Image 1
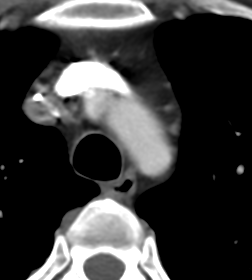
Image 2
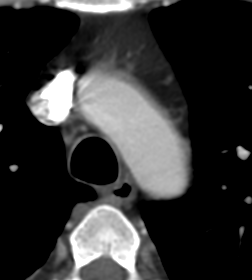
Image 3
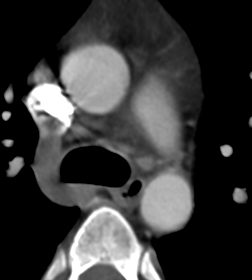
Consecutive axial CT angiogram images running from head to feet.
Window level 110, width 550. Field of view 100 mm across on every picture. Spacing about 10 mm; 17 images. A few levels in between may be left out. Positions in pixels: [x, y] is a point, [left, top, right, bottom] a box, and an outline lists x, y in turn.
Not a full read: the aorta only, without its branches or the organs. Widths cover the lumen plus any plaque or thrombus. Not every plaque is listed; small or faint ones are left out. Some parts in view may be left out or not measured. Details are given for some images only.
Image 2. Aortic arch outline [89, 76, 116, 79, 126, 84, 137, 91, 166, 122, 176, 137, 182, 169, 182, 186, 176, 193, 158, 193, 143, 186, 113, 139, 82, 112, 79, 83]: normal, cut lengthwise, about 21 mm wide.
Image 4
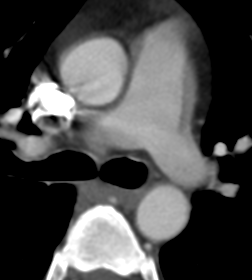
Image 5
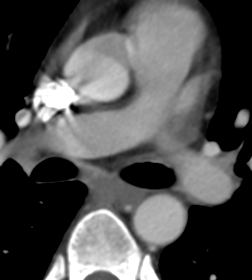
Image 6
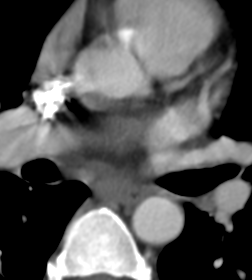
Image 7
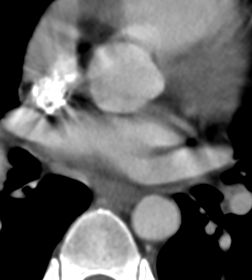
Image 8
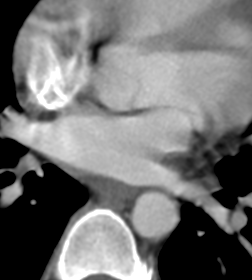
Image 8. Descending thoracic aorta outline [143, 194, 160, 194, 172, 204, 174, 223, 168, 229, 154, 235, 143, 235, 136, 228, 133, 222, 134, 208]: unremarkable, 17 x 17 mm.
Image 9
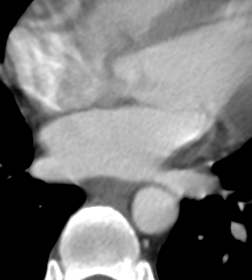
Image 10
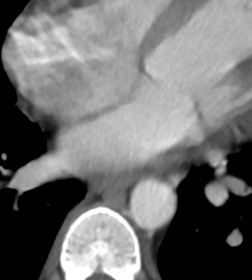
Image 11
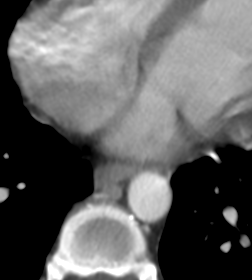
Image 11. Descending thoracic aorta outline [142, 172, 155, 172, 167, 181, 167, 207, 158, 217, 150, 220, 138, 217, 129, 204, 131, 183]: normal, 20 x 16 mm.
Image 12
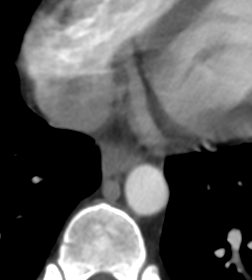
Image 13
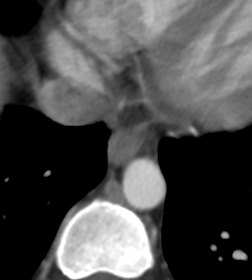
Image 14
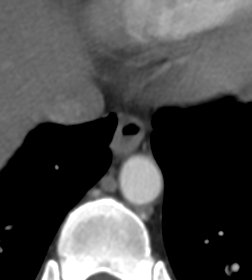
Image 14. Aorta outline [129, 159, 147, 159, 159, 176, 159, 189, 149, 201, 131, 201, 124, 194, 121, 174]: unremarkable, measuring 18 by 16 mm.
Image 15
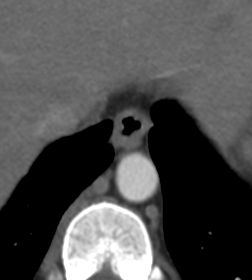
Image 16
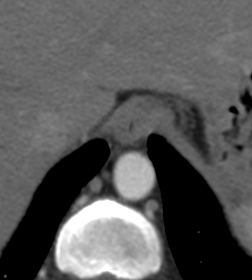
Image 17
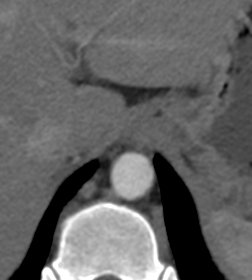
Image 16. Aorta outline [125, 155, 138, 155, 152, 169, 149, 189, 140, 196, 124, 196, 119, 191, 116, 171, 119, 161]: normal, 17 x 15 mm.
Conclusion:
Normal aorta on these images.